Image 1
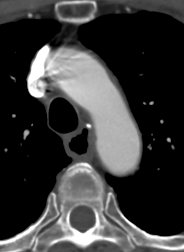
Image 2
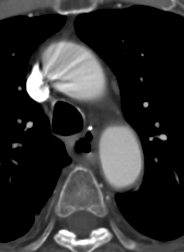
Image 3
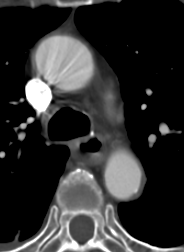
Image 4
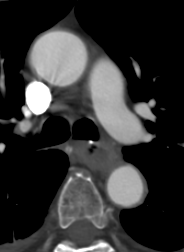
CT angiography of the aorta, axial stack going downward.
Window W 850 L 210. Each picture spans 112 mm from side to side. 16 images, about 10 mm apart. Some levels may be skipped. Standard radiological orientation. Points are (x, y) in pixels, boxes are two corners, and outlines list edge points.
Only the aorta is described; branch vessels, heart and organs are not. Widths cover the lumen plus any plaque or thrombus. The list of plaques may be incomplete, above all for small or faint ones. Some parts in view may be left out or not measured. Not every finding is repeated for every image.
Image 2. Ascending aorta outline (59, 42) (71, 42) (82, 46) (88, 49) (94, 56) (102, 69) (104, 77) (104, 89) (100, 96) (94, 99) (77, 99) (57, 90) (52, 85) (43, 84) (43, 53) (51, 44): no dissection or stenosis seen; the true width is hard to judge on this cut, about 31 mm wide, cut at a slant. Descending thoracic aorta outline (110, 126) (128, 127) (132, 131) (140, 151) (141, 167) (138, 176) (132, 183) (125, 186) (114, 186) (109, 183) (102, 169) (99, 143) (103, 131): no aneurysm, dissection or stenosis, about 26 mm wide, cut at a slant.
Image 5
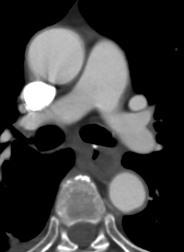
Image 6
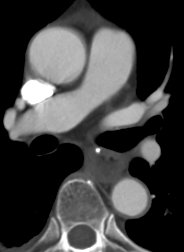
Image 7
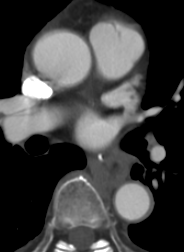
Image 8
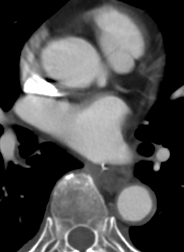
Image 6. Proximal ascending aorta outline (49, 27) (71, 29) (83, 42) (85, 49) (84, 65) (80, 73) (68, 82) (45, 82) (37, 76) (29, 62) (29, 47) (33, 39) (38, 33): borderline in width, below aneurysm size; no dissection or stenosis, about 35 mm across. Descending thoracic aorta outline (124, 179) (132, 179) (138, 182) (146, 191) (146, 206) (136, 215) (124, 214) (118, 211) (113, 204) (113, 188) (119, 181): not aneurysmal, dissected or narrowed, about 22 mm across.
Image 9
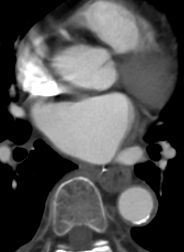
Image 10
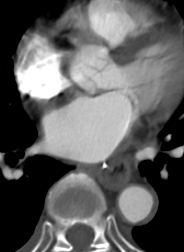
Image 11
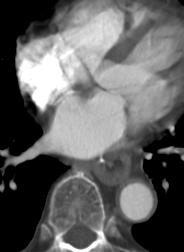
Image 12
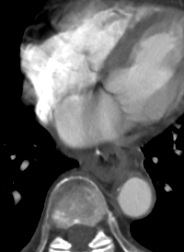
Image 11. Descending thoracic aorta outline (130, 182) (144, 184) (151, 193) (151, 209) (141, 219) (128, 218) (117, 202) (119, 190): single lumen, without aneurysm or stenosis, measuring 24 by 22 mm.
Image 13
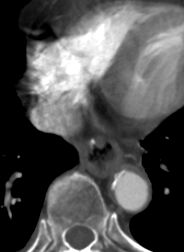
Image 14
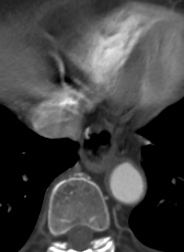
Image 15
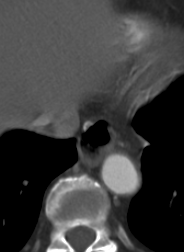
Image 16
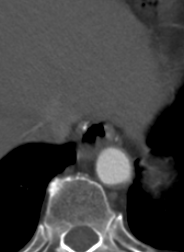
Image 16. Aorta outline (106, 148) (117, 148) (128, 159) (130, 175) (122, 184) (104, 183) (97, 175) (96, 161) (99, 154): no aneurysm, dissection or stenosis, 24 x 21 mm.
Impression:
Borderline calibre of the ascending aorta, seen from images 3 to 7. No dissection or stenosis on these images. Atherosclerosis, with calcified plaque and non-calcified plaque or thrombus.